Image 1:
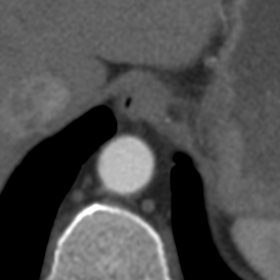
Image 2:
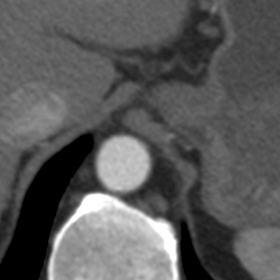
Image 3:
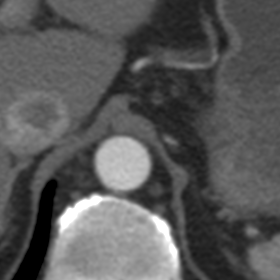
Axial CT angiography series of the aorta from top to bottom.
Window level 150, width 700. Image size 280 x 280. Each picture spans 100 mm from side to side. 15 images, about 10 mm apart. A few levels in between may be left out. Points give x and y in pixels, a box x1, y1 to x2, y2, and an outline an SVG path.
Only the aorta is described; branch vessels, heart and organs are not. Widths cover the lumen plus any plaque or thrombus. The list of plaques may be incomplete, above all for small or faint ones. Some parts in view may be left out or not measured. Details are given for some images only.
Image 2. Aorta outline M113 137L136 139L147 154L144 179L126 191L110 189L98 174V156L103 145Z: single lumen, without aneurysm or stenosis, diameter about 19 mm.
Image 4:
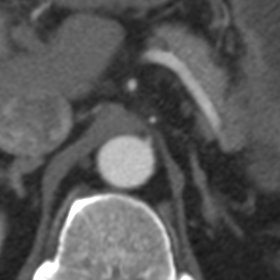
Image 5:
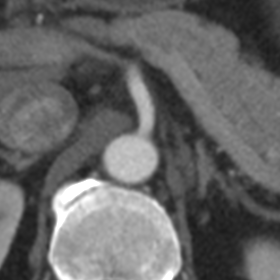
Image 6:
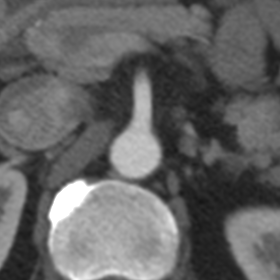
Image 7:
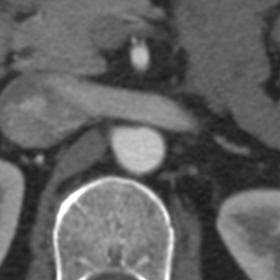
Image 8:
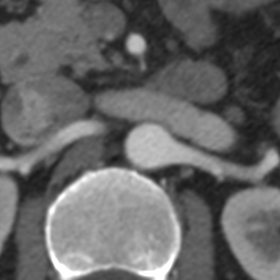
Image 7. Abdominal aorta outline M137 128L155 132L162 143L159 162L143 172L124 166L115 151V137L122 130Z: single lumen, without aneurysm or stenosis, measuring 18 by 16 mm.
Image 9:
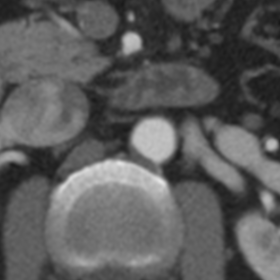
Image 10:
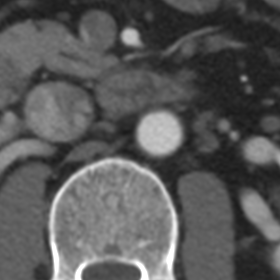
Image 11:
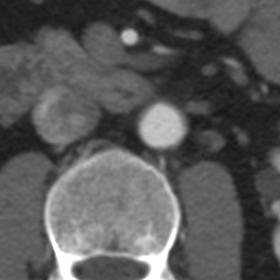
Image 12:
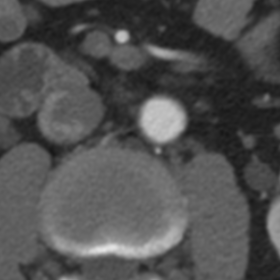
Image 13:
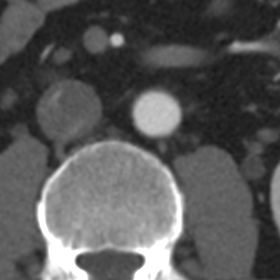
Image 11. Abdominal aorta outline M155 105L171 107L181 120V136L173 144L153 146L143 138L141 121Z: not aneurysmal, dissected or narrowed, about 15 mm across.
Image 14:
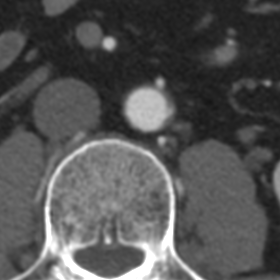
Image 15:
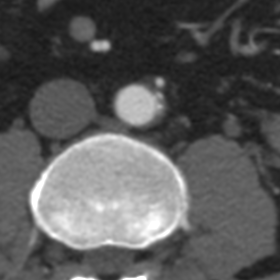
Image 14. Abdominal aorta outline M140 88L162 90L174 102V117L164 127L142 129L126 113L130 96Z: no aneurysm, dissection or stenosis, 18 x 15 mm. Non-calcified plaque or thrombus: (x=170, y=103), on the left side.
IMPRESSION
No aneurysm, dissection or stenosis on these images. Atherosclerosis, with non-calcified plaque or thrombus.